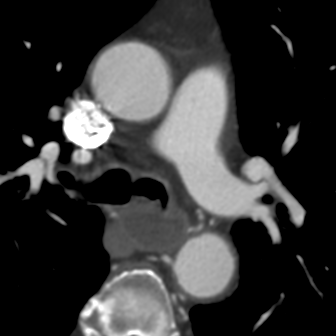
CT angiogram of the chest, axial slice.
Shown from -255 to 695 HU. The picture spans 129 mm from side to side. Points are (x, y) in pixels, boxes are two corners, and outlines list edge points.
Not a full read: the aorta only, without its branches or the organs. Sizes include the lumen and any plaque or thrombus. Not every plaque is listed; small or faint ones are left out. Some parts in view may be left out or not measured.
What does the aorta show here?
Ascending aorta (94, 43)-(167, 119): single lumen, without aneurysm or stenosis, 30 x 28 mm.
Descending thoracic aorta (175, 235)-(231, 295): single lumen, without aneurysm or stenosis, diameter about 22 mm.